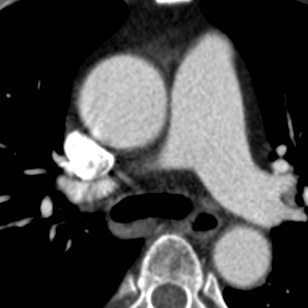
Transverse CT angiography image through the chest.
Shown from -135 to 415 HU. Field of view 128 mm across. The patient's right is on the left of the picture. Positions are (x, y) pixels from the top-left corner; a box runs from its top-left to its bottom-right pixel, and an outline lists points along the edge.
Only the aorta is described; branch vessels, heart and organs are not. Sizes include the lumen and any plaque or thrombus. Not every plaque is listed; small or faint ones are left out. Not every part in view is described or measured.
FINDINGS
Ascending aorta (80, 57)-(165, 146): borderline calibre; not dissected or narrowed, about 37 mm across.
Descending aorta (214, 223)-(268, 285): single lumen, without aneurysm or stenosis, about 24 mm across. Patent lumen: about 270 HU.
Conclusion:
Borderline calibre of the ascending aorta.